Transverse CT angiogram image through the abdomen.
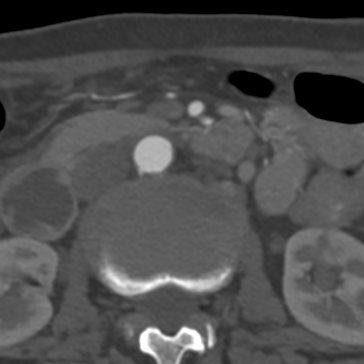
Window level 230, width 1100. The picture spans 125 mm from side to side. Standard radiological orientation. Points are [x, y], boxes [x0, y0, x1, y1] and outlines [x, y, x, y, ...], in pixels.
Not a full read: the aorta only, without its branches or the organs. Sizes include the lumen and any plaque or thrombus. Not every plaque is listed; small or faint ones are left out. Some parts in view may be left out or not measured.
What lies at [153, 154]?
Lumen of the abdominal aorta.
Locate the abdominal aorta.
Outline [146, 138, 162, 138, 170, 146, 170, 160, 156, 172, 142, 170, 136, 162, 136, 148].
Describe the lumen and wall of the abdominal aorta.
Lumen: near 440 HU.
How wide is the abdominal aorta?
Diameter about 12 mm.
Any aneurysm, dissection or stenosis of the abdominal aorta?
Single lumen, without aneurysm or stenosis.